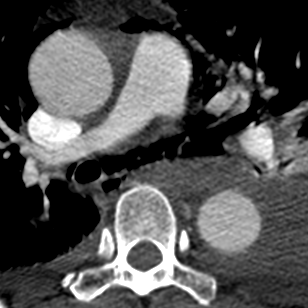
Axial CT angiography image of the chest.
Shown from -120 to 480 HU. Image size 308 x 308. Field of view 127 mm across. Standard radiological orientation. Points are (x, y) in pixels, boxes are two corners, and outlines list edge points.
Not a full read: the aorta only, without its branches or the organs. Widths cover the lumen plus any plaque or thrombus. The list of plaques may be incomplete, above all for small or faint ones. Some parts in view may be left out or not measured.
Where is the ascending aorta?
(30, 31)-(112, 116).
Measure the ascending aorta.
36 x 33 mm.
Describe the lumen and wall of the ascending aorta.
Contrast-filled lumen: about 260 HU.
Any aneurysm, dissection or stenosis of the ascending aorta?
Borderline in width, below aneurysm size; no dissection or stenosis.
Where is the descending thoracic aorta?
(198, 196)-(260, 250).
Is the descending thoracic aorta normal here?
Not aneurysmal, dissected or narrowed.
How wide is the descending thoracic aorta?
26 x 23 mm.
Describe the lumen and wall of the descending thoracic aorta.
Contrast-filled lumen: near 270 HU.